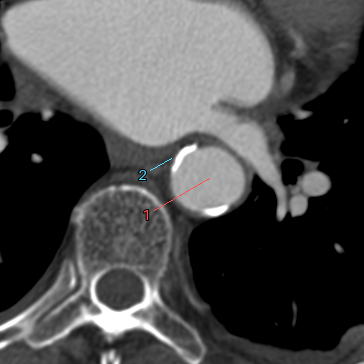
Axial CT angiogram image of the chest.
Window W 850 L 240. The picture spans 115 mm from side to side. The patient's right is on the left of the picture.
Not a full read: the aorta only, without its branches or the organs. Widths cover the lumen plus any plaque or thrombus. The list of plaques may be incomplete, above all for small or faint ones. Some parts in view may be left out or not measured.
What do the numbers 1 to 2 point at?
1. Contrast-filled lumen of the descending thoracic aorta.
2. Wall calcification in the descending thoracic aorta.
No aneurysm, dissection or stenosis here. Calcified plaque.